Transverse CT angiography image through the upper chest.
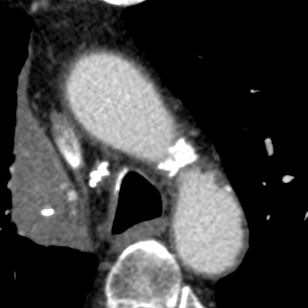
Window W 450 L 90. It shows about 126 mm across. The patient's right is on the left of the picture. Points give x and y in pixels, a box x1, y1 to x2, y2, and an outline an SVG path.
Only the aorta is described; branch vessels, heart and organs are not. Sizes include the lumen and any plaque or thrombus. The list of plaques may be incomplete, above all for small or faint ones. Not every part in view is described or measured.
Findings:
Aortic arch outline M91 48L115 51L149 77L166 102L174 124L212 160L230 188L245 221L246 247L240 259L220 275H200L178 256L172 239L177 198L167 174L144 158L98 139L75 116L63 94V71L73 56Z: single lumen, without aneurysm or stenosis, seen along its length, about 33 mm in width. Contrast-filled lumen: outline M101 53L111 54L130 63L151 84L169 115L174 133L171 142L174 145L166 148L169 156L162 162L138 157L107 144L93 135L75 116L67 96L68 78L81 58Z; outline M196 168L201 174L211 172L213 182L220 189L227 186L228 194L240 209L238 222L241 245L233 263L217 273L199 272L185 263L178 255L175 242L173 219L182 184L178 178L182 171H193Z. Non-calcified plaque or thrombus: (x=70, y=67); (x=175, y=184); (x=204, y=163). Calcified plaque: (x=180, y=162).
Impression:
No aneurysm, dissection or stenosis here. Atherosclerosis, with calcified plaque and non-calcified plaque or thrombus.